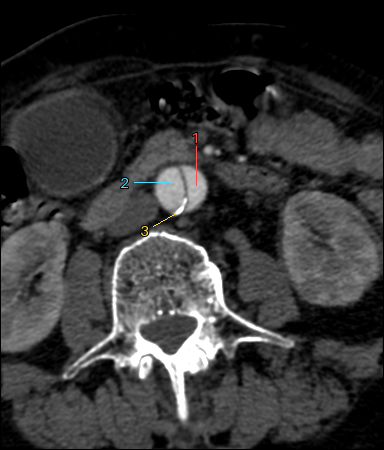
Transverse CT angiogram image through the abdomen.
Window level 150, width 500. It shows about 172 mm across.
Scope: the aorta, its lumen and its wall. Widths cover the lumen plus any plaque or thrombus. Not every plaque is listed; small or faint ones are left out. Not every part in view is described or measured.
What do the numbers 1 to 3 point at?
1. False lumen of the abdominal aorta.
2. True lumen of the abdominal aorta.
3. Wall calcification in the abdominal aorta.
Dissection of the abdominal aorta. Aortic wall calcification.